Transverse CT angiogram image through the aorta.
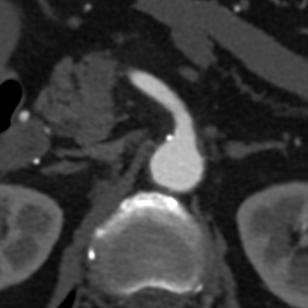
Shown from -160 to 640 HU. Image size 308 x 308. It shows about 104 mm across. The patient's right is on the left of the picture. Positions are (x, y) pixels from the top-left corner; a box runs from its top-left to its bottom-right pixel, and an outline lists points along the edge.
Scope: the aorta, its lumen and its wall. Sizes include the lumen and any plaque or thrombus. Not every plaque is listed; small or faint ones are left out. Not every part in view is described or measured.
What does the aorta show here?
Aorta: outline (171, 130) (194, 132) (202, 142) (206, 158) (200, 182) (185, 193) (159, 189) (147, 173) (149, 154)
- finding: not aneurysmal, dissected or narrowed
- size: 22 x 19 mm
- patent lumen: about 430 HU
- wall calcification: (169, 137), along the anterior wall